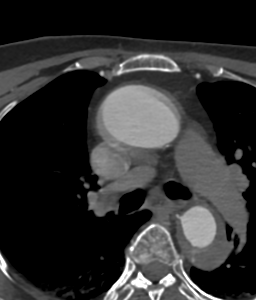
CT angiography of the chest, axial slice.
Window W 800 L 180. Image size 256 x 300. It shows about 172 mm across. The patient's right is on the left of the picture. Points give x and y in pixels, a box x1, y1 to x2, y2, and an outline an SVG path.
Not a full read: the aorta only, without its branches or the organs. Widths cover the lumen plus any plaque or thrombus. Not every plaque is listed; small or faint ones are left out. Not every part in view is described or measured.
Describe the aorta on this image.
Ascending aorta x1=102 y1=86 x2=177 y2=151: mild dilatation, about 40 mm wide, cut at a slant. Contrast-filled lumen: about 280 HU.
Descending thoracic aorta x1=176 y1=200 x2=227 y2=268: non-enhancing thickening of the wall that narrows the lumen, about 33 mm wide, cut at a slant. Contrast-filled lumen: outline M196 206L208 210L215 223V233L212 240L202 247L193 245L186 237L180 218L191 208Z, on the anterior side, taking 40% of the vessel's area. Wall thickening: (x=206, y=256), nearly circumferential.